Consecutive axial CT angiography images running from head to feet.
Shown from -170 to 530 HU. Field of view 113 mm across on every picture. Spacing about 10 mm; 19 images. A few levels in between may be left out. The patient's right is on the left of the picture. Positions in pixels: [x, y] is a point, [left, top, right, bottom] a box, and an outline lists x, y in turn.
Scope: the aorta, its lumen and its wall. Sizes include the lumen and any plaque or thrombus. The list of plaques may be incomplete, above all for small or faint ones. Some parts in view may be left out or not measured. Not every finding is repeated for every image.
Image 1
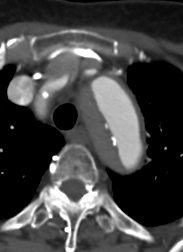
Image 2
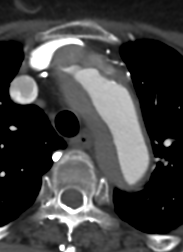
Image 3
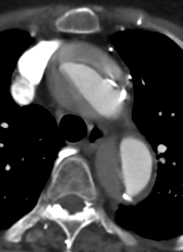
Image 3. Ascending aorta [47, 43, 118, 116]: dissection, short axis about 41 mm (oblique cut). True lumen: [98, 92], on the left posterior side. False lumen: [63, 92], about 120 HU. Descending thoracic aorta [97, 139, 152, 195]: dissected, with a true and a false lumen, about 35 mm across. True lumen: [136, 165], along the left wall. False lumen: [109, 167], along the right wall, about 90 HU.
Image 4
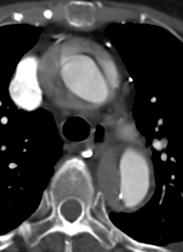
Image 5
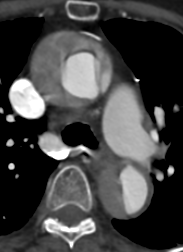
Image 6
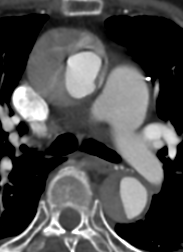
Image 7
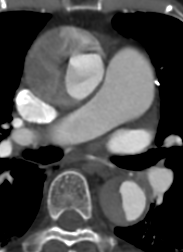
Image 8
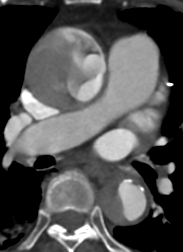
Image 5. Ascending aorta [30, 33, 108, 105]: dissected, with a true and a false lumen, short axis about 45 mm (oblique cut). True lumen: [79, 76], on the left posterior side. False lumen: [44, 58], around most of the circumference, near 120 HU. Descending thoracic aorta [100, 167, 146, 215]: dissection, 30 x 28 mm. True lumen: [134, 189], along the left wall. False lumen: [111, 193], on the right side, about 110 HU.
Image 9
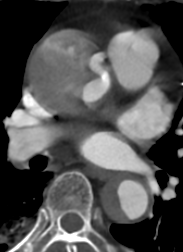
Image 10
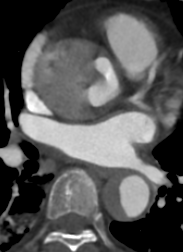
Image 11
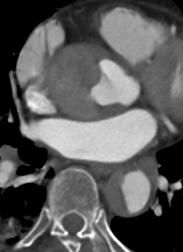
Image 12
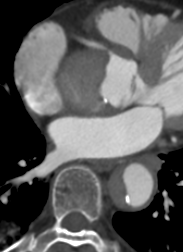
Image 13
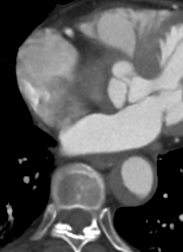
Image 12. Descending thoracic aorta [113, 164, 155, 209]: dissection, with two lumens, about 27 mm across. True lumen: [138, 181], on the left anterior side. False lumen: [120, 190], along the right posterior wall, about 90 HU.
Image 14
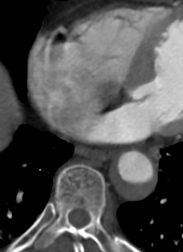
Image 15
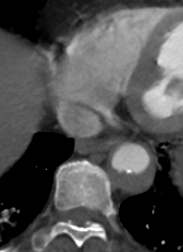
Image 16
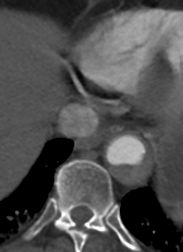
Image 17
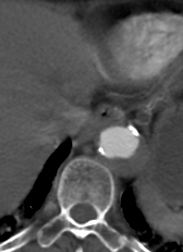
Image 15. Descending thoracic aorta [111, 143, 155, 192]: dissection, with two lumens, 32 x 26 mm. True lumen: [131, 157], on the anterior side. False lumen: [141, 181], along the posterior wall, about 60 HU.
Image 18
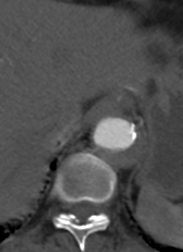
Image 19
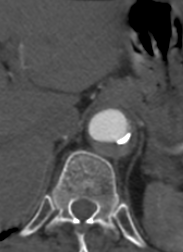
Image 18. Aorta [93, 118, 139, 163]: dissected, with a true and a false lumen, 31 x 27 mm. True lumen: [113, 132], on the right anterior side. False lumen: [120, 155], on the posterior side, near 70 HU.
Conclusion:
Dissection of the ascending aorta, aortic arch and descending thoracic aorta, seen from images 1 to 19, widest on image 5 (short axis about 45 mm). Stanford type A dissection, since it involves the ascending aorta.